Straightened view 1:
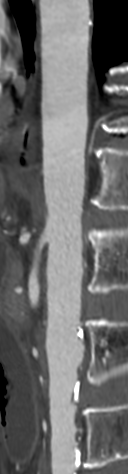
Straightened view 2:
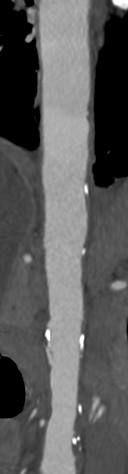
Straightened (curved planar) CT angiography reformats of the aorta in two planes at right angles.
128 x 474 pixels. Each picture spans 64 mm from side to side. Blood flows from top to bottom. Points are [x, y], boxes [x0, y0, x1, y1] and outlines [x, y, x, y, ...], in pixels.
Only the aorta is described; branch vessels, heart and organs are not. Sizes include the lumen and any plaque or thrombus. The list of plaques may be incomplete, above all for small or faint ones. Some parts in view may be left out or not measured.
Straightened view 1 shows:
Aorta from the descending thoracic part to the abdominal part [40, 0, 91, 473]: no aneurysm, dissection or stenosis, greatest width here about 23 mm. Non-calcified plaque or thrombus: [77, 423]. Calcified plaque: [76, 389]; [77, 461]; [80, 334]; [89, 23].
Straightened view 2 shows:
Aorta from the descending thoracic part to the abdominal part [40, 0, 90, 473]: single lumen, without aneurysm or stenosis, greatest width here about 24 mm. Non-calcified plaque or thrombus: [76, 426]; [76, 454]. Calcified plaque: [47, 334]; [74, 440]; [81, 339].
Summary:
No aneurysm, dissection or stenosis here. Atherosclerosis, with calcified and non-calcified wall material.